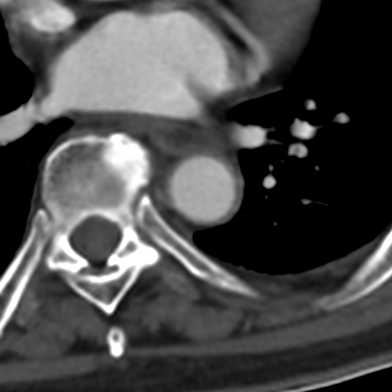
Axial CT angiogram image of the chest.
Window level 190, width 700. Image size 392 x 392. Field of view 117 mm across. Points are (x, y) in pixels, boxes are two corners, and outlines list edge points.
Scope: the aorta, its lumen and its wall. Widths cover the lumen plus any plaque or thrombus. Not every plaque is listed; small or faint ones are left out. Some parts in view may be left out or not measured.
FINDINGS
Descending thoracic aorta (169, 156)-(240, 221): single lumen, without aneurysm or stenosis, diameter about 20 mm.
Summary:
No aneurysm, dissection or stenosis here.